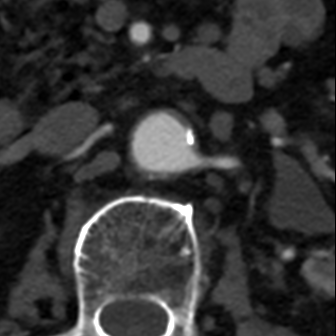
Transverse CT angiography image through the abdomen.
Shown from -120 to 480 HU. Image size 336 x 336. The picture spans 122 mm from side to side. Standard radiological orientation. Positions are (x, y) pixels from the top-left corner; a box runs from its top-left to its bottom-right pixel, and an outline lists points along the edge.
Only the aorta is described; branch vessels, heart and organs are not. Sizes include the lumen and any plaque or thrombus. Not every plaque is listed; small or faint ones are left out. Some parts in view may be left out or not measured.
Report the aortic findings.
Abdominal aorta (134, 116)-(192, 174): single lumen, without aneurysm or stenosis, about 22 mm across. Contrast-filled lumen: about 280 HU. Wall calcification: (190, 140), on the left side.